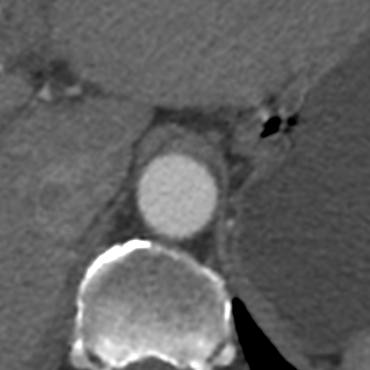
CT angiogram of the aorta, axial slice.
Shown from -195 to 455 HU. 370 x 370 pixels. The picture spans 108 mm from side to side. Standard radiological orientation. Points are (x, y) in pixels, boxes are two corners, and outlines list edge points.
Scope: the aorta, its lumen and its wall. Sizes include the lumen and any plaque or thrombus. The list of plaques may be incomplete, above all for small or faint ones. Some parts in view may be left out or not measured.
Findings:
Aorta (142, 158)-(213, 233): single lumen, without aneurysm or stenosis, diameter about 22 mm.
IMPRESSION
No aneurysm, dissection or stenosis here.